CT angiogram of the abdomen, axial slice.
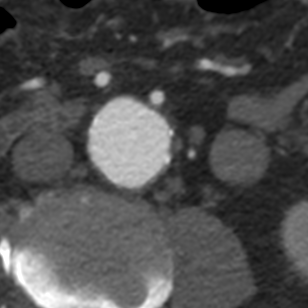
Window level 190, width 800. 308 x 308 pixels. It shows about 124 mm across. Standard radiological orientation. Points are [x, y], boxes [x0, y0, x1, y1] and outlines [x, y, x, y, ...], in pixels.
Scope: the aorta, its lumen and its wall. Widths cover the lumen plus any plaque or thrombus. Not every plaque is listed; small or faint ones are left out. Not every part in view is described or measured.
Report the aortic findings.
Abdominal aorta: [87, 97, 171, 186]
- finding: aneurysmal dilatation
- size: diameter about 35 mm